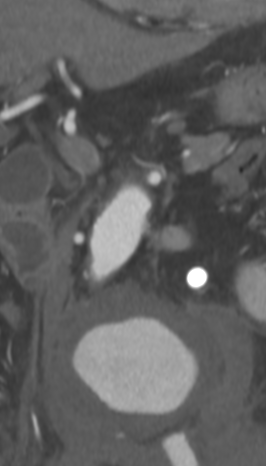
Coronal CT angiography reformat of the abdominal aorta.
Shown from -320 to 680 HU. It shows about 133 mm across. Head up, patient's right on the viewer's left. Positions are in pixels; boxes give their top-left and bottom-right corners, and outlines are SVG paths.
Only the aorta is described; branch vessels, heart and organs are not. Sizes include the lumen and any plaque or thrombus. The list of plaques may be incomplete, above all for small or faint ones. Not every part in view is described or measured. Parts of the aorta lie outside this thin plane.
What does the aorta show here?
Abdominal aorta outline M124 185H136L144 190L151 203L145 213V221L148 223L132 254L123 262L125 266L110 272L115 276H105L101 279L87 277L83 270L85 267H90L93 260L89 235L93 233V227L102 216L106 206Z: no aneurysm, dissection or stenosis, greatest width here about 23 mm.
Abdominal aorta x1=62 y1=287 x2=218 y2=414: aneurysmal dilatation, cut off-center by this plane. Patent lumen: outline M135 317L160 322L178 338L193 356L195 362L194 381L183 401L171 411H164L162 414L113 409L98 396L94 391L95 388L87 384L75 368L74 352L87 332L100 325L125 322Z, near 320 HU. Non-calcified plaque or thrombus: outline M103 287H148L158 303L138 310L147 312L149 318L135 316L94 326L81 337L74 351L65 349L62 345L68 335L62 330L71 320L99 309H124L117 301L90 300L94 292Z; outline M165 322L182 327L186 331L183 339H179L168 329L164 325Z; outline M195 357H198L205 367L218 371V374L211 378L214 385L203 390L209 393L204 399L194 401L187 411L173 414L172 411L184 401L195 381Z.